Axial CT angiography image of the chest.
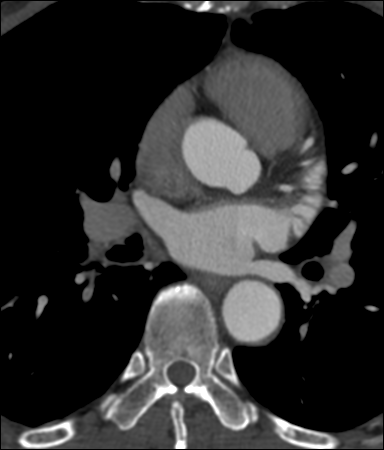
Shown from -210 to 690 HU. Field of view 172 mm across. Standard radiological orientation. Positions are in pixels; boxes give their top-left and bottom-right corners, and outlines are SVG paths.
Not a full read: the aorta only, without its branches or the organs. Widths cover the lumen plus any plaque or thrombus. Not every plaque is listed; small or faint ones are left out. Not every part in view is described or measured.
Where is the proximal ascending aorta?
(x=201, y=143).
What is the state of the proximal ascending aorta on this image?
No dissection or stenosis seen.
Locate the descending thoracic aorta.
x1=225 y1=282 x2=278 y2=339.
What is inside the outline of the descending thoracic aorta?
Contrast-filled lumen: near 390 HU.
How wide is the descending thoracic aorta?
Measuring 26 by 24 mm.
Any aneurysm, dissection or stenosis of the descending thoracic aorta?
No aneurysm, dissection or stenosis.